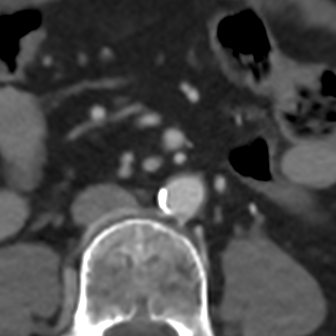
Axial CT angiography image of the abdomen.
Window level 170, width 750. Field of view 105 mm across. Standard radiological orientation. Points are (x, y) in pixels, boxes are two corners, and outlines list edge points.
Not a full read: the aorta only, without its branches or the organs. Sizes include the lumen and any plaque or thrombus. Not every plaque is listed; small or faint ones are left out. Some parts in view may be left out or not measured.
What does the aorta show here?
Abdominal aorta: (158, 178)-(202, 218)
- finding: no aneurysm, dissection or stenosis
- size: 15 x 12 mm
- patent lumen: about 300 HU
- wall calcification: (162, 196), along the right wall